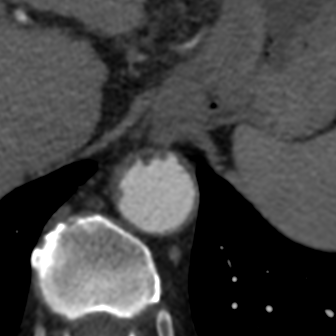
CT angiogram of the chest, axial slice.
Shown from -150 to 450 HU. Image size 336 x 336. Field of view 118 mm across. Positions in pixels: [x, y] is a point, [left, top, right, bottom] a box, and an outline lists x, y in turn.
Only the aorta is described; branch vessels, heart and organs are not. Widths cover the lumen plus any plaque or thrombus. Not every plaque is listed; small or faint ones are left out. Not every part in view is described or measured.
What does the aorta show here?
Descending thoracic aorta [115, 149, 192, 232]: single lumen, without aneurysm or stenosis, diameter about 29 mm. Non-calcified wall material: [118, 192], on the right side; outline [144, 149, 163, 149, 168, 155, 164, 159, 153, 158, 146, 165, 136, 160, 124, 172, 120, 182, 116, 182, 121, 165], on the right anterior side.